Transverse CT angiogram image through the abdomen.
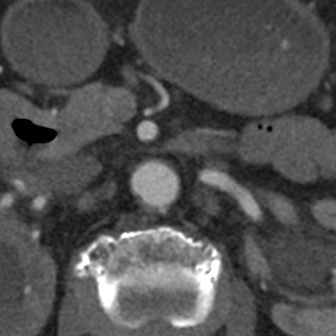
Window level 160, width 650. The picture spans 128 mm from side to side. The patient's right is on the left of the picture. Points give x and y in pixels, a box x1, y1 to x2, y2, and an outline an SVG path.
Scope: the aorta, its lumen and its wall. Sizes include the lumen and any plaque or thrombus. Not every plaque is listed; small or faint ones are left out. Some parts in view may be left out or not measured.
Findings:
Abdominal aorta outline M148 161L164 163L177 174L178 195L167 208H143L132 193V174Z: not aneurysmal, dissected or narrowed, diameter about 19 mm. Lumen: near 250 HU.
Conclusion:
No aneurysm, dissection or stenosis here.